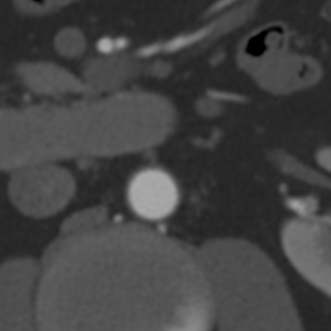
CT angiogram of the abdomen, axial slice.
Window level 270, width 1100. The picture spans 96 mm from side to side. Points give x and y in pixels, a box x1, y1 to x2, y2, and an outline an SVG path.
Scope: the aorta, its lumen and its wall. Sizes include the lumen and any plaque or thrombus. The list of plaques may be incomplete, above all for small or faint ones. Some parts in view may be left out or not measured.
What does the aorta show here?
Abdominal aorta outline M142 170L165 172L177 189L175 208L158 220L142 217L128 199V186Z: normal, 15 x 14 mm.